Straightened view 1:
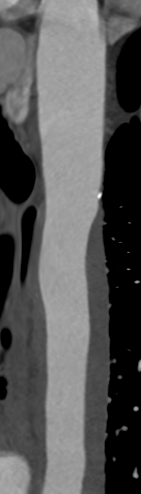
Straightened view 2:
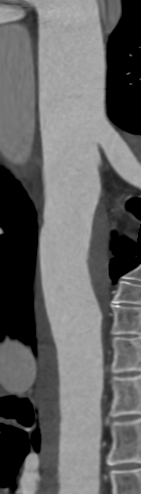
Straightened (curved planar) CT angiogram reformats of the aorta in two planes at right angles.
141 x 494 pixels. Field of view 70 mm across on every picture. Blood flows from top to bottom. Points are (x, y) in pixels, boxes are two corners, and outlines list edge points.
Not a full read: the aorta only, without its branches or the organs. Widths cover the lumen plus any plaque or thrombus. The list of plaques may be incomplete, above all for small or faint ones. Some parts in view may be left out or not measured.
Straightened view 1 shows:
Aorta from the ascending part to the descending thoracic part outline (41, 0) (95, 0) (104, 33) (97, 202) (107, 270) (109, 355) (101, 493) (37, 493) (43, 490) (36, 486) (39, 459) (34, 408) (40, 374) (32, 299) (36, 296) (31, 284) (46, 211) (36, 55): wider than usual in the arch and in the descending part, up to about 36 mm wide on this picture. Lumen: (71, 87), about 400 HU. Non-calcified wall material: outline (35, 264) (38, 265) (46, 325) (44, 409) (47, 462) (42, 487) (36, 486) (39, 459) (34, 433) (37, 422) (34, 408) (39, 395) (37, 378) (40, 375) (35, 351) (38, 348) (35, 346) (36, 306) (32, 299) (36, 296) (31, 289); outline (98, 209) (101, 211) (99, 236) (108, 291) (103, 491) (81, 493) (85, 470) (84, 392) (90, 330) (85, 256) (90, 226).
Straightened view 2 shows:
Aorta from the ascending part to the descending thoracic part outline (24, 0) (98, 5) (106, 123) (97, 171) (109, 222) (111, 281) (102, 323) (102, 493) (37, 493) (43, 440) (35, 287) (38, 217) (46, 196) (39, 15): mild dilatation in the arch and in the descending part, greatest width here about 36 mm. Non-calcified wall material: (49, 406); (98, 257).
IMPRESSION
Mild dilatation of the aortic arch and descending thoracic aorta. Non-calcified plaque or thrombus.